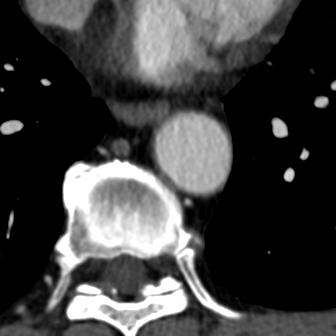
Transverse CT angiogram image through the chest.
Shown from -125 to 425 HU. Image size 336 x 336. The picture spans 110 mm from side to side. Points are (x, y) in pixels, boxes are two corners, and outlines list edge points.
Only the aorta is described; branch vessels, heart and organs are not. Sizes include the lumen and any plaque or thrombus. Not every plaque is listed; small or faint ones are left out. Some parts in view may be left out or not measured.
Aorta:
Descending thoracic aorta outline (183, 113) (212, 121) (225, 136) (227, 167) (212, 188) (188, 190) (177, 183) (159, 161) (159, 133) (171, 119): single lumen, without aneurysm or stenosis, measuring 26 by 23 mm.
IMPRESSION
No aneurysm, dissection or stenosis here.